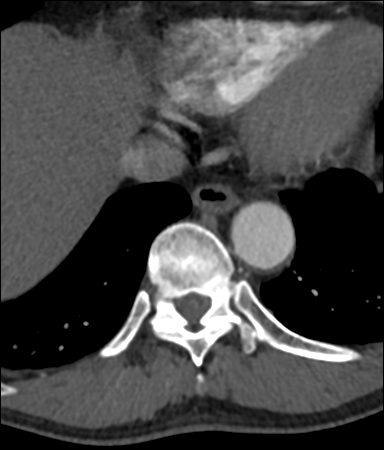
Axial CT angiography image of the aorta.
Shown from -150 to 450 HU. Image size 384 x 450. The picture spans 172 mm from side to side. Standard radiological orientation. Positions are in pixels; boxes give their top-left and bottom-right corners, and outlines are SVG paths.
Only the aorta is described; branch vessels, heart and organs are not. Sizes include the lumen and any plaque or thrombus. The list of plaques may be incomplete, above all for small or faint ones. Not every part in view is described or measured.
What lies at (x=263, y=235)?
Lumen of the aorta.
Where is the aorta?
x1=233 y1=204 x2=293 y2=267.
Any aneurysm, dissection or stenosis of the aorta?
Not aneurysmal, dissected or narrowed.
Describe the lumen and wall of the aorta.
Lumen: near 230 HU.
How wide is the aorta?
Diameter about 28 mm.